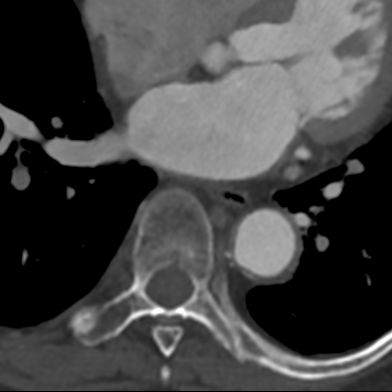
Transverse CT angiogram image through the chest.
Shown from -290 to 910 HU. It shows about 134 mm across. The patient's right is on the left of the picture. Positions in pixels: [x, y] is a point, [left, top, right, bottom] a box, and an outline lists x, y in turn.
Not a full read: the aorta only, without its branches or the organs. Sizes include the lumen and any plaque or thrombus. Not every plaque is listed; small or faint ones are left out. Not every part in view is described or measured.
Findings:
Descending aorta outline [262, 208, 277, 210, 291, 224, 295, 250, 287, 266, 275, 276, 252, 278, 234, 260, 234, 238, 240, 222]: no aneurysm, dissection or stenosis, about 23 mm across. Patent lumen: near 480 HU.
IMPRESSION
No aneurysm, dissection or stenosis here.